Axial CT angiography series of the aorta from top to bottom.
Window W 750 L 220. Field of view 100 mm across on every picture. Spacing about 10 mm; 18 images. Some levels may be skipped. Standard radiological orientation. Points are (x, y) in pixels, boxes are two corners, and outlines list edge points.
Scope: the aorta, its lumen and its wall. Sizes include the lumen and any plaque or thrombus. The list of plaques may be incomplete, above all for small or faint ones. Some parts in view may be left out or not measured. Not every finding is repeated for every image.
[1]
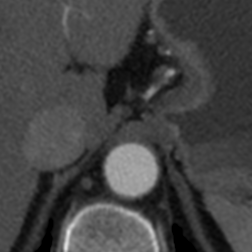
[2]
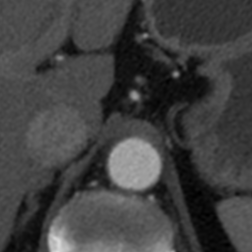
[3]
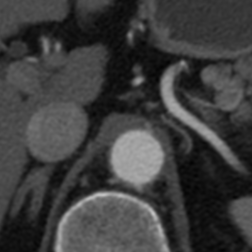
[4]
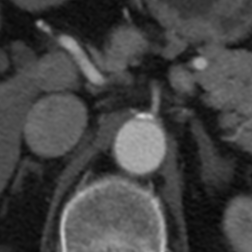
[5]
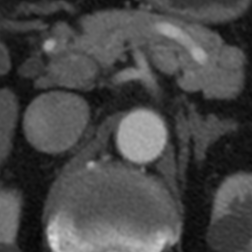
Image 5. Aorta (118, 112)-(165, 160): no aneurysm, dissection or stenosis, about 19 mm across.
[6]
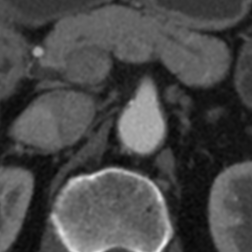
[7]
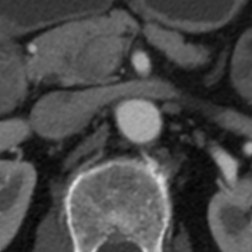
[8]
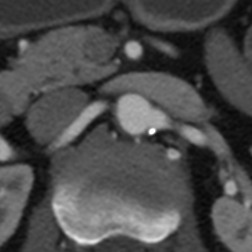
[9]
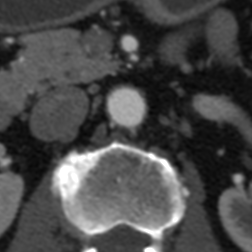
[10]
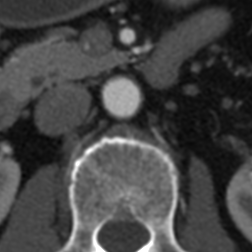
Image 7. Aorta (118, 102)-(158, 139): single lumen, without aneurysm or stenosis, measuring 18 by 15 mm.
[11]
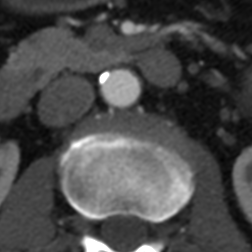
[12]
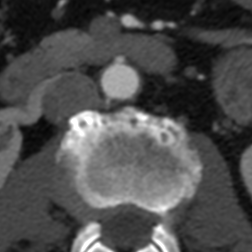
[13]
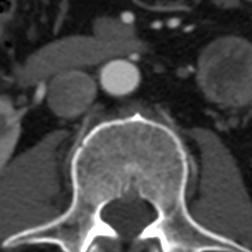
Image 13. Abdominal aorta (102, 61)-(136, 92): no aneurysm, dissection or stenosis, about 14 mm across.
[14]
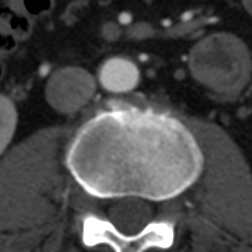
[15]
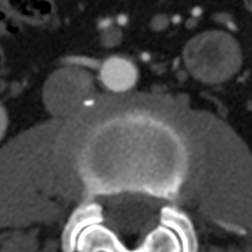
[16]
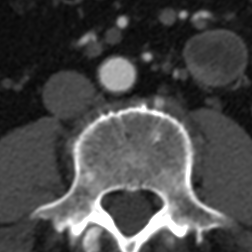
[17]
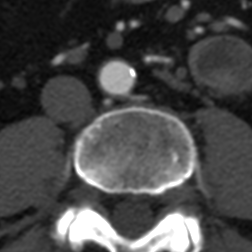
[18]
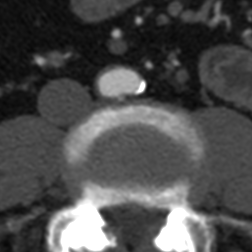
Image 15. Abdominal aorta (102, 59)-(134, 89): single lumen, without aneurysm or stenosis, measuring 13 by 12 mm.
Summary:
No aneurysm, dissection or stenosis on these images. Atherosclerosis, with calcified plaque.